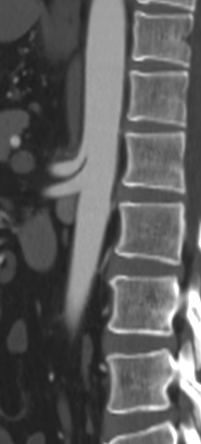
Sagittal CT angiography reformat of the abdominal aorta.
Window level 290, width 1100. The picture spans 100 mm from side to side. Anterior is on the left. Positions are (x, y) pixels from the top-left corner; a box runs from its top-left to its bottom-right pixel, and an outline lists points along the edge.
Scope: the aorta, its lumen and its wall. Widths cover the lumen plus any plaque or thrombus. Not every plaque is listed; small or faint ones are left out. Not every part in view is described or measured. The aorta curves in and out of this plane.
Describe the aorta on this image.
Aorta from the descending thoracic part to the abdominal part outline (92, 0) (122, 0) (124, 4) (123, 94) (116, 169) (109, 199) (111, 209) (84, 304) (77, 317) (69, 317) (67, 294) (79, 196) (77, 192) (63, 189) (78, 172) (64, 170) (63, 164) (77, 157) (82, 142) (86, 39): unremarkable, greatest width here about 20 mm.